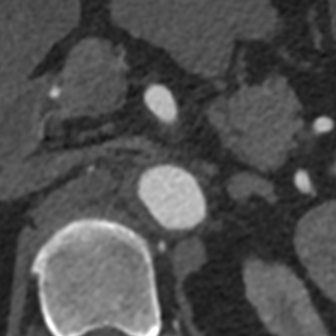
Transverse CT angiogram image through the aorta.
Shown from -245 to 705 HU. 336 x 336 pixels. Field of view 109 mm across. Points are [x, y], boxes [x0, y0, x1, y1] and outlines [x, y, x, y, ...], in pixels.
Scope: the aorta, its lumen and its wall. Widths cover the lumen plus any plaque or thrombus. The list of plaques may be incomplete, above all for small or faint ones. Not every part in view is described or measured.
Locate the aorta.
[124, 165, 205, 232].
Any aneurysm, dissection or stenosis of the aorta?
No aneurysm, dissection or stenosis.
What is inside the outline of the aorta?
Lumen: outline [159, 165, 179, 167, 197, 181, 205, 215, 194, 226, 162, 226, 138, 196, 141, 175], about 430 HU. Non-calcified plaque or thrombus: [132, 198], along the right wall, about 50 HU.
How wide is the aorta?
Short axis about 22 mm (oblique cut).